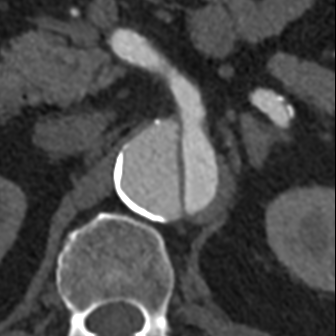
Transverse CT angiography image through the aorta.
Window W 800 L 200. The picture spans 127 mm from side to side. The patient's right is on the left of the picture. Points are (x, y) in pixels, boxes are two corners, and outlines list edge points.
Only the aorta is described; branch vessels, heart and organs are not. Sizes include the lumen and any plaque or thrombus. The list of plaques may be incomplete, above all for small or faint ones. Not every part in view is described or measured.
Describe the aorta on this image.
Aorta outline (155, 120) (164, 120) (203, 134) (214, 150) (218, 167) (218, 184) (212, 201) (203, 210) (183, 213) (168, 222) (155, 222) (131, 211) (114, 192) (117, 152): dissected, with a true and a false lumen, measuring 40 by 37 mm. True lumen: outline (183, 129) (199, 132) (207, 138) (218, 167) (218, 184) (212, 201) (203, 210) (194, 213) (184, 210) (185, 170) (180, 139), along the left wall. False lumen: (151, 170), on the right side, near 260 HU. Calcified plaque: (118, 171), along the right wall.